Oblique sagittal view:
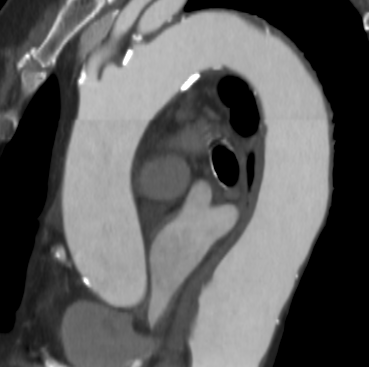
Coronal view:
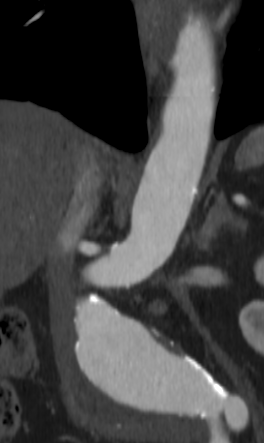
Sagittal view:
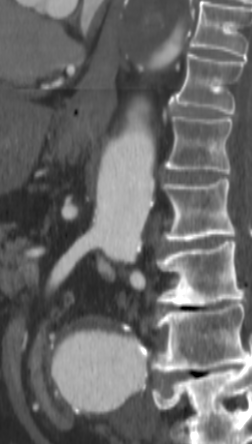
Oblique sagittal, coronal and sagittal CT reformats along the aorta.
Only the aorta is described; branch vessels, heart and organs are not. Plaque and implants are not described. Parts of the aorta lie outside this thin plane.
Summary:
This is an arterial-phase CT angiogram. Taken as a whole, the scan shows an aortic aneurysm.